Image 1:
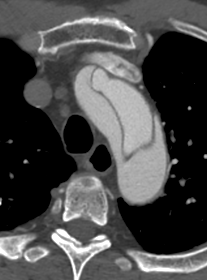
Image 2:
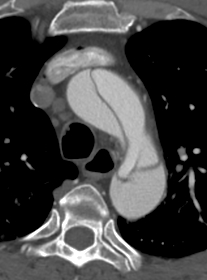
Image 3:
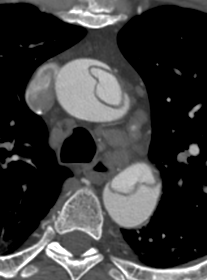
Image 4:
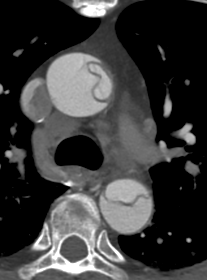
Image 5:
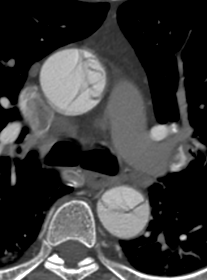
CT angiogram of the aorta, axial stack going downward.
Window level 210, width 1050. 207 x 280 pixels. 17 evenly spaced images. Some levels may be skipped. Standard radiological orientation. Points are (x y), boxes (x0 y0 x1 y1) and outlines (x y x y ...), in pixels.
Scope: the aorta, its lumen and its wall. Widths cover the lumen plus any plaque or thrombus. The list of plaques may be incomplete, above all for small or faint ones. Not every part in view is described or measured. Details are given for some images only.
Image 4. Ascending aorta (47 53 111 116): dissection, with two lumens. True lumen: (104 87), along the left wall. False lumen: (69 85), near 420 HU. Descending thoracic aorta (99 178 151 232): dissected, with a true and a false lumen. True lumen: (126 189), on the anterior side. False lumen: (126 218), on the posterior side, near 360 HU.
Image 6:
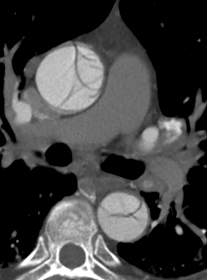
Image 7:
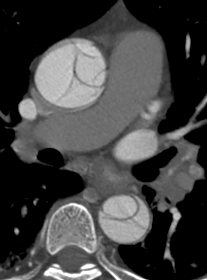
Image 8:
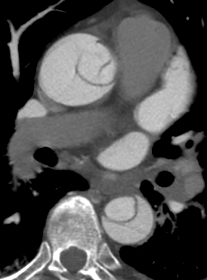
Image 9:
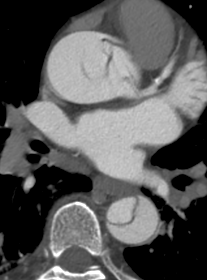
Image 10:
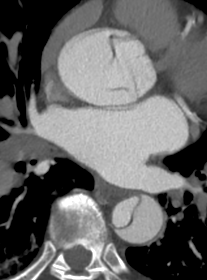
Image 7. Proximal ascending aorta (35 39 104 107): dissection. True lumen: (92 66), along the left anterior wall. False lumen: (80 94), on the left posterior side, near 450 HU. Descending thoracic aorta (99 194 149 243): dissection. True lumen: (118 207), along the right anterior wall. False lumen: (127 230), on the left posterior side, about 390 HU.
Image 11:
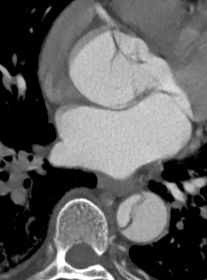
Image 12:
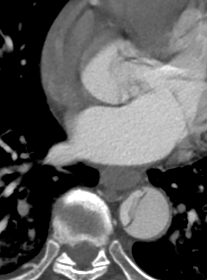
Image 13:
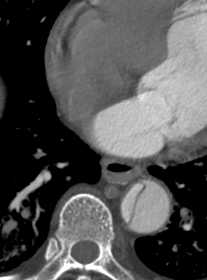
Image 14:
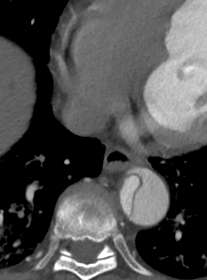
Image 13. Descending thoracic aorta (121 180 170 232): dissection, with two lumens. True lumen: (128 205), along the right wall. False lumen: (151 209), near 370 HU.
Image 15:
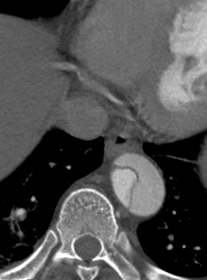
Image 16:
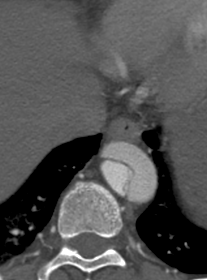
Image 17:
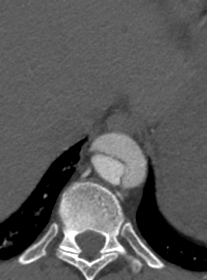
Image 15. Descending thoracic aorta (111 152 163 215): dissection. True lumen: (124 186), on the right side. False lumen: (150 191), along the left wall, near 320 HU.
IMPRESSION
Dissection of the ascending aorta, aortic arch and descending thoracic aorta, seen from images 1 to 17, widest on image 7. Stanford type A dissection, since it involves the ascending aorta.